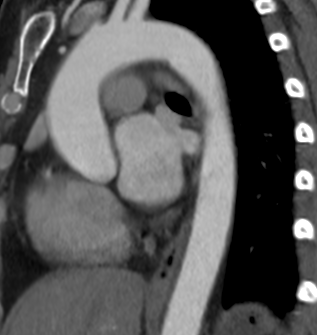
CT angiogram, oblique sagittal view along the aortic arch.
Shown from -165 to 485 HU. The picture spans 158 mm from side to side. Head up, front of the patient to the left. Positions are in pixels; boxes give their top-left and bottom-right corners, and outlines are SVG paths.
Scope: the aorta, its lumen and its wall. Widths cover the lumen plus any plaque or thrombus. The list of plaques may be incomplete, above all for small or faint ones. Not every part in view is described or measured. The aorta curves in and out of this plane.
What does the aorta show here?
Aorta from the ascending part to the diaphragm outline M132 9L142 10L144 22L189 32L211 55L219 78L233 195L197 334H162L199 195L210 115L202 97L165 58H141L115 68L98 85L112 156H64L47 122L50 92L74 47L93 24L127 17Z: unremarkable, greatest width here about 26 mm.